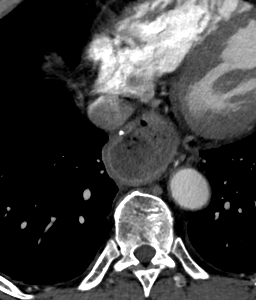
Transverse CT angiography image through the chest.
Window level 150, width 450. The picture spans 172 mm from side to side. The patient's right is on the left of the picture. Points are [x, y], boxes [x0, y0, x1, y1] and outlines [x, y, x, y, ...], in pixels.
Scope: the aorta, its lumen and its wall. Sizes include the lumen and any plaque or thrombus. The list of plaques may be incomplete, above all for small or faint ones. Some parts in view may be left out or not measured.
FINDINGS
Descending aorta [170, 168, 208, 208]: not aneurysmal, dissected or narrowed, 29 x 24 mm.
IMPRESSION
No aneurysm, dissection or stenosis here.